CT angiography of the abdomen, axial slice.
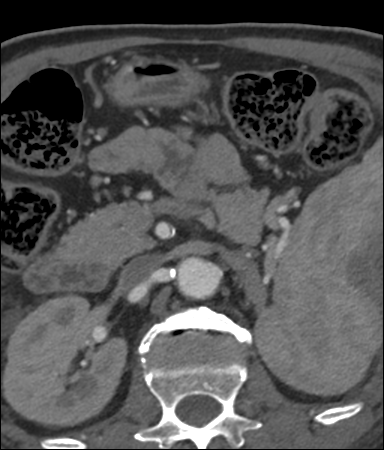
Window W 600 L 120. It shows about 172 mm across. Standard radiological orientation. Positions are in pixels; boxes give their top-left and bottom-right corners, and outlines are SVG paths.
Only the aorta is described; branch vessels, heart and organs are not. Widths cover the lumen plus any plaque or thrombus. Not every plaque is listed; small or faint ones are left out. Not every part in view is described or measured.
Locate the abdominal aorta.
x1=174 y1=258 x2=219 y2=297.
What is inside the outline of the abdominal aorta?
Lumen: about 230 HU. Calcified plaque: (x=174, y=273), on the right side.
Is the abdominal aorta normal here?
No aneurysm, dissection or stenosis.
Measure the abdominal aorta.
20 x 18 mm.